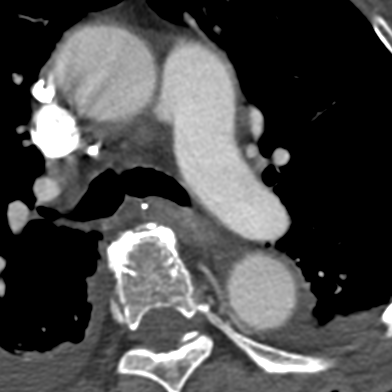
CT angiography of the chest, axial slice.
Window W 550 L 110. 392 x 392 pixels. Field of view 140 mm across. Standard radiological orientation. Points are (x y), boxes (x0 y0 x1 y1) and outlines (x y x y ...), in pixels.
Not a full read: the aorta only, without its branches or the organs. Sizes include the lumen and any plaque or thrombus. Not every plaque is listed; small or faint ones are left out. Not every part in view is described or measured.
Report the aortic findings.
Ascending aorta: (59 26 154 117)
- finding: not aneurysmal, dissected or narrowed
- size: about 33 mm across
Descending aorta: (230 257 293 327)
- finding: no aneurysm, dissection or stenosis
- size: about 24 mm across
- lumen: about 210 HU